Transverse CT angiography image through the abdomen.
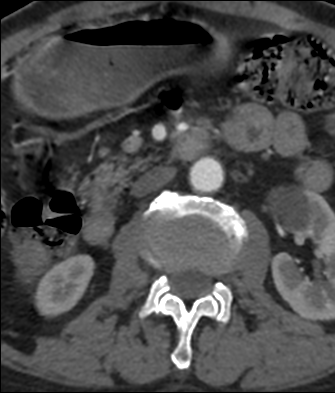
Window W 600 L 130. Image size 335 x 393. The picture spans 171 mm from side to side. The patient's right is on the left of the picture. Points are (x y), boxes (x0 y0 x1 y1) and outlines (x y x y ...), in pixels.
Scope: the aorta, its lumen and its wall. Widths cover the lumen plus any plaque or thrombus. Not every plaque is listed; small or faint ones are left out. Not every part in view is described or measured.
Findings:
Abdominal aorta (191 159 222 190): single lumen, without aneurysm or stenosis, measuring 17 by 16 mm.
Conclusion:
No aneurysm, dissection or stenosis here.